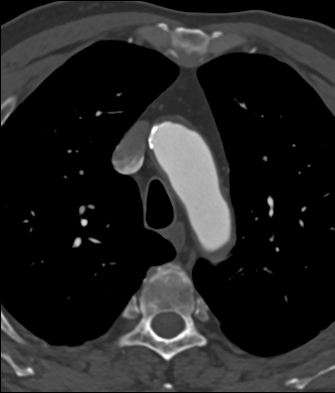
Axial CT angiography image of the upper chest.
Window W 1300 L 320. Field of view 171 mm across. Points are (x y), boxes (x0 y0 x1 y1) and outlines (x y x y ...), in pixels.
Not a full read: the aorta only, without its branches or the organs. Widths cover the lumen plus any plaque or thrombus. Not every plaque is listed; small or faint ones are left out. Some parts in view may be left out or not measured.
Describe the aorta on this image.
Aortic arch outline (168 119 174 119 181 126 195 132 209 150 219 193 226 203 228 214 232 219 232 241 230 249 223 256 207 256 200 250 194 239 194 228 185 203 173 188 166 171 156 156 148 150 147 137 152 127 160 121): no aneurysm, dissection or stenosis, seen along its length, about 24 mm in width. Contrast-filled lumen: near 560 HU. Non-calcified wall material: outline (195 236 206 249 210 250 224 244 229 236 232 237 232 241 230 249 223 256 207 256 198 247), near 60 HU. Wall calcification: (154 129).